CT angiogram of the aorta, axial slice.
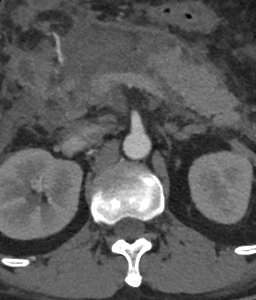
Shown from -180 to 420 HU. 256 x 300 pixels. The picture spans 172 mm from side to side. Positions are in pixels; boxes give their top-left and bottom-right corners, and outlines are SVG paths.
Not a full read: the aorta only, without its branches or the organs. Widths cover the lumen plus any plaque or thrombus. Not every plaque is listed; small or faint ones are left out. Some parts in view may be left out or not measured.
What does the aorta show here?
Aorta: x1=124 y1=128 x2=150 y2=158
- finding: unremarkable
- size: measuring 20 by 17 mm
- contrast-filled lumen: about 230 HU